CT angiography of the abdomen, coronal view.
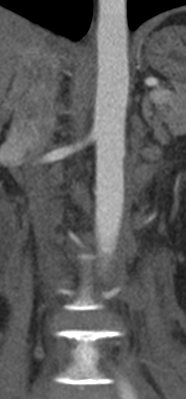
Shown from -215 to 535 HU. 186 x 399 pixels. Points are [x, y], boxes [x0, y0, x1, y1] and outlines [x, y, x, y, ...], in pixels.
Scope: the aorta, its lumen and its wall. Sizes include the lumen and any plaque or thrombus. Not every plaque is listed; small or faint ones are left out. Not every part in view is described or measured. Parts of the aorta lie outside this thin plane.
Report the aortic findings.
Aorta from the descending thoracic part to the abdominal part [87, 0, 129, 260]: no aneurysm, dissection or stenosis.